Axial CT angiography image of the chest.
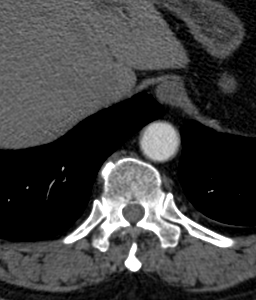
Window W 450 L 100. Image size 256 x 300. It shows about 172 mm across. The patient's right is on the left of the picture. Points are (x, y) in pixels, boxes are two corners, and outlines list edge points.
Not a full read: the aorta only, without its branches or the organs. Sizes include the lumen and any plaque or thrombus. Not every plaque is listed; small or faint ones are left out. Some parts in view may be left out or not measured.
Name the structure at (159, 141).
Patent lumen of the descending aorta.
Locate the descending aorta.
(142, 123)-(177, 160).
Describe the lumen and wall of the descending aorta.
Patent lumen: near 210 HU.
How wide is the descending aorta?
26 x 24 mm.
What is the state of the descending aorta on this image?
No aneurysm, dissection or stenosis.